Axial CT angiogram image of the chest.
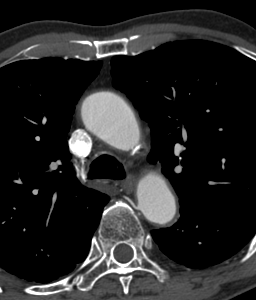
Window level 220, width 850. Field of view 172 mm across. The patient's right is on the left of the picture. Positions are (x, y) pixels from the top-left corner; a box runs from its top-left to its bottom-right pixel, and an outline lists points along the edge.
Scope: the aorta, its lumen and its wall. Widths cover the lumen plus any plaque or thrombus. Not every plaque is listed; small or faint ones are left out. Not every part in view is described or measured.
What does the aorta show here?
Ascending aorta outline (101, 89) (111, 89) (123, 96) (138, 117) (144, 132) (144, 143) (141, 149) (135, 154) (122, 155) (112, 150) (102, 141) (95, 138) (79, 121) (78, 106) (83, 96) (89, 91): no dissection or stenosis seen; the true width is hard to judge on this cut, about 33 mm wide, cut at a slant. Contrast-filled lumen: (113, 121). Non-calcified wall material: outline (108, 145) (127, 151) (130, 155) (119, 154) (109, 148), on the posterior side; (142, 136), on the left side. Wall calcification: (137, 147), on the left posterior side.
Descending aorta outline (148, 171) (156, 171) (164, 177) (173, 190) (177, 203) (177, 213) (174, 219) (168, 224) (152, 224) (138, 210) (136, 186) (139, 180): not aneurysmal, dissected or narrowed, about 27 mm wide, cut at a slant. Contrast-filled lumen: about 390 HU.